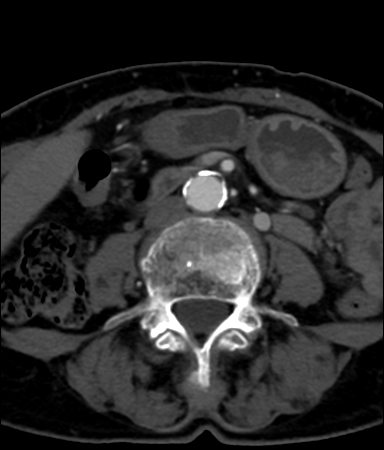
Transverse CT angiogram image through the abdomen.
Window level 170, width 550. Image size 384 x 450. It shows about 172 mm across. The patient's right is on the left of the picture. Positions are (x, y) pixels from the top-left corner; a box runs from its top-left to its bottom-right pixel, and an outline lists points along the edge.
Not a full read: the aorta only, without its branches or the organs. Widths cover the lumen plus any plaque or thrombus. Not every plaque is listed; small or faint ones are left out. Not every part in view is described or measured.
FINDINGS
Abdominal aorta (183, 171)-(227, 209): no aneurysm, dissection or stenosis, 20 x 17 mm. Wall calcification: (184, 191), on the right side; (206, 173), along the anterior wall; (220, 204), on the left posterior side.
Conclusion:
No aneurysm, dissection or stenosis here. Atherosclerosis, with aortic wall calcification.